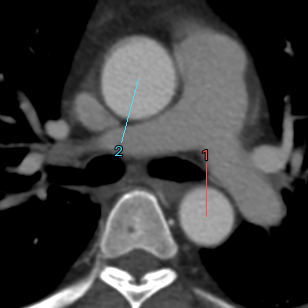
Axial CT angiogram image of the chest.
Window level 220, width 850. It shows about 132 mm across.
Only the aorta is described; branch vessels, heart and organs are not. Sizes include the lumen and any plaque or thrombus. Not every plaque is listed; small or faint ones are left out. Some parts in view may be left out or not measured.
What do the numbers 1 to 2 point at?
1. Contrast-filled lumen of the descending thoracic aorta.
2. Contrast-filled lumen of the ascending aorta.
No aneurysm, dissection or stenosis here.